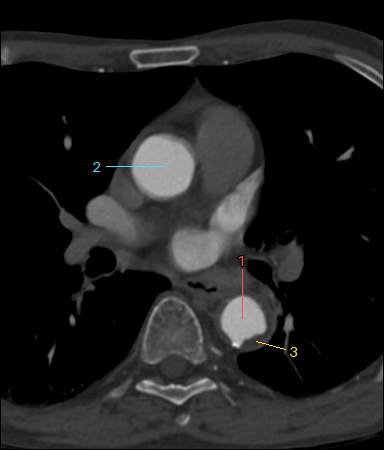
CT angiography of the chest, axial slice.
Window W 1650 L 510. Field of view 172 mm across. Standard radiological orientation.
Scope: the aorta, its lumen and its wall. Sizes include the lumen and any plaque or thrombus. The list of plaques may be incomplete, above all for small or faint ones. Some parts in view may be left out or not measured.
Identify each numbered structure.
1. Lumen of the descending aorta.
2. Lumen of the ascending aorta.
3. Non-calcified plaque or thrombus in the descending aorta.
No aneurysm, dissection or stenosis here. Non-calcified plaque or thrombus.